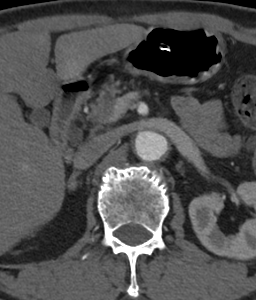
Axial CT angiogram image of the abdomen.
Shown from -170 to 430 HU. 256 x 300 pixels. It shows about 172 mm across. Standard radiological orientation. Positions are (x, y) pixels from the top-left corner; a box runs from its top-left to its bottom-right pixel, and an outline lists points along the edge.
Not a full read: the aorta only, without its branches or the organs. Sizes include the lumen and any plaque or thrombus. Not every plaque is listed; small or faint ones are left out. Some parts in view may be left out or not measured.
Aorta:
Abdominal aorta (136, 131)-(166, 159): not aneurysmal, dissected or narrowed, 22 x 19 mm. Lumen: near 240 HU.
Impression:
No aneurysm, dissection or stenosis here.